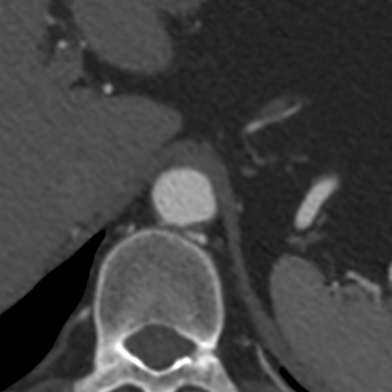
Axial CT angiography image of the aorta.
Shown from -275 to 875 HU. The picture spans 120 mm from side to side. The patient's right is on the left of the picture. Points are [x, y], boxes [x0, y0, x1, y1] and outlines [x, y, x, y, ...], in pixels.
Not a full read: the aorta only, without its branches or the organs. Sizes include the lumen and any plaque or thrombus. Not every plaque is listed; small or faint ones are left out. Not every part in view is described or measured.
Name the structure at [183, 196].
Contrast-filled lumen of the aorta.
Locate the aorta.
[154, 167, 216, 225].
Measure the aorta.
Measuring 20 by 18 mm.
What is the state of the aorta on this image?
No aneurysm, dissection or stenosis.
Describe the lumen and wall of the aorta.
Contrast-filled lumen: near 450 HU.